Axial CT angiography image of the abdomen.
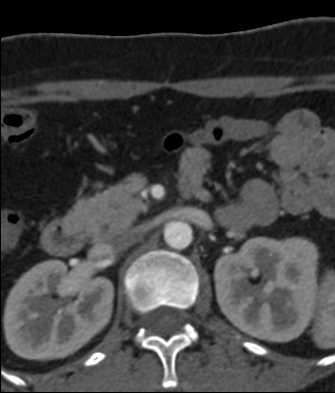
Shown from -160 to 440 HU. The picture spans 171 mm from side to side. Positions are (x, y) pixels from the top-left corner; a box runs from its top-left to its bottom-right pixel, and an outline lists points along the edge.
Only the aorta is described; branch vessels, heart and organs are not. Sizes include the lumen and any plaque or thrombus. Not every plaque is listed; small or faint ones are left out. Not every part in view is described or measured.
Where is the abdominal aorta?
(165, 221)-(190, 248).
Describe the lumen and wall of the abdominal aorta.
Contrast-filled lumen: near 280 HU.
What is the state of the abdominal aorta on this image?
Unremarkable.
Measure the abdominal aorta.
About 14 mm across.